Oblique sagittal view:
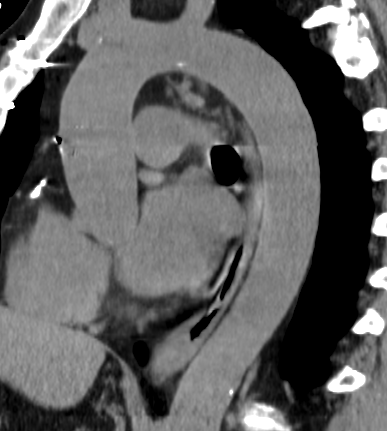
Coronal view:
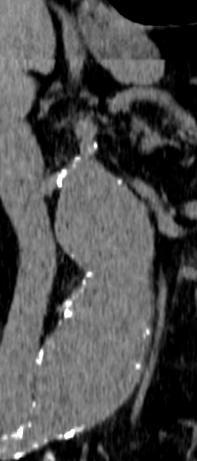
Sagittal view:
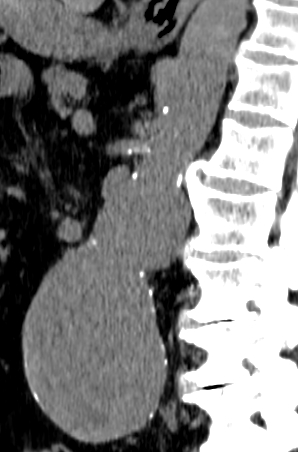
CT of the aorta, lengthwise reformats of the chest and abdomen.
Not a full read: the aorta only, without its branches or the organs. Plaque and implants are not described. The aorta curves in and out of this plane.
No intravenous contrast. The aortic blood measures about 40 HU.